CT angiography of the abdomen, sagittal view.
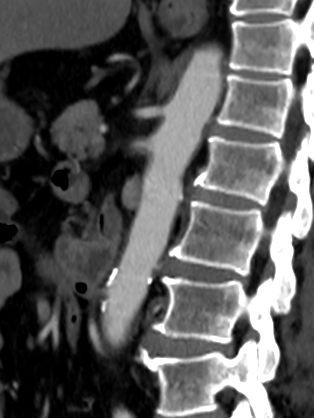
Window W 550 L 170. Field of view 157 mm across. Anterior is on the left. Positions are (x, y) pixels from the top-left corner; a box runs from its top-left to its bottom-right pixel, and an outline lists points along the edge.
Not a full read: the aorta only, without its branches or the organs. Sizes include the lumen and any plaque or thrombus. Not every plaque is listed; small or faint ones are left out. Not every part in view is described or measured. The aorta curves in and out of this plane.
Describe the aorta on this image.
Aorta from the diaphragm to the abdominal part outline (197, 51) (219, 54) (217, 100) (179, 177) (182, 198) (150, 271) (152, 281) (123, 337) (111, 340) (101, 315) (108, 298) (104, 289) (129, 243) (152, 137) (164, 123) (167, 104): no aneurysm, dissection or stenosis, up to about 20 mm wide on this picture. Non-calcified plaque or thrombus: (149, 159). Calcified plaque: (103, 308); (114, 272); (149, 280).